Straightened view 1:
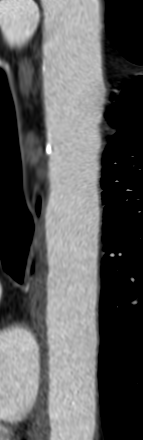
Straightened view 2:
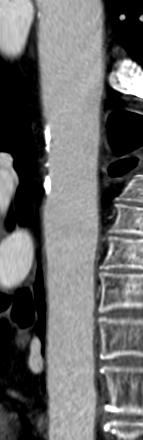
Straightened (curved planar) CT angiogram reformats of the aorta in two planes at right angles.
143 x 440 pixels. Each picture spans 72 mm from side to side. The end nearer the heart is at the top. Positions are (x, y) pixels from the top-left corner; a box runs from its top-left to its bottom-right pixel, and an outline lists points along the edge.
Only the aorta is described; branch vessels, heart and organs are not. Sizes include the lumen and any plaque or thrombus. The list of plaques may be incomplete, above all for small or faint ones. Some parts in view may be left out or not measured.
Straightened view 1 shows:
Aorta from the ascending part to the descending thoracic part outline (42, 0) (98, 0) (99, 6) (101, 73) (109, 92) (102, 102) (101, 167) (97, 173) (103, 223) (97, 245) (96, 439) (47, 439) (46, 377) (49, 365) (43, 307) (47, 299) (46, 246) (41, 228) (48, 177) (42, 132) (45, 83) (38, 77) (45, 42): not aneurysmal, dissected or narrowed, greatest width here about 30 mm. Non-calcified wall material: (44, 131), near 40 HU. Calcified plaque: (48, 149).
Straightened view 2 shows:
Aorta from the ascending part to the descending thoracic part outline (36, 0) (99, 0) (101, 8) (100, 50) (106, 65) (99, 104) (101, 223) (97, 232) (101, 242) (96, 247) (99, 338) (94, 439) (45, 439) (47, 276) (43, 271) (46, 243) (40, 145) (44, 125): single lumen, without aneurysm or stenosis, up to about 31 mm wide on this picture. Non-calcified wall material: (44, 156); (96, 335). Calcified plaque: (47, 133); (47, 164); (47, 185).
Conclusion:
No aneurysm, dissection or stenosis here. Atherosclerosis, with calcified and non-calcified wall material.